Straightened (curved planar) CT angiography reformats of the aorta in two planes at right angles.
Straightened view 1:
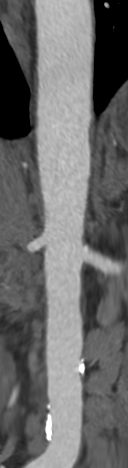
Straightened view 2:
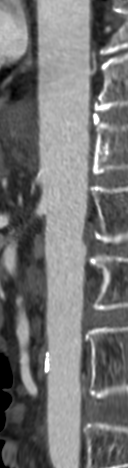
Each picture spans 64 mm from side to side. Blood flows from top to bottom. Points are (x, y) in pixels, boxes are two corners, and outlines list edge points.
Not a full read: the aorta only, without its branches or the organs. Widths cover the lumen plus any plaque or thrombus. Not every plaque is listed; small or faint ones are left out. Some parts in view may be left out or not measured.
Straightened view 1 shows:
Aorta from the descending thoracic part to the abdominal part (36, 0)-(95, 467): not aneurysmal, dissected or narrowed, up to about 26 mm wide on this picture. Non-calcified plaque or thrombus: (92, 9), near 70 HU. Wall calcification: (48, 430); (82, 368).
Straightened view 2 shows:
Aorta from the descending thoracic part to the abdominal part (35, 0)-(94, 467): no aneurysm, dissection or stenosis, up to about 24 mm wide on this picture. Wall calcification: (46, 362).
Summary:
No aneurysm, dissection or stenosis here. Atherosclerosis, with calcified and non-calcified wall material.